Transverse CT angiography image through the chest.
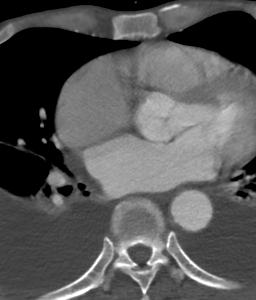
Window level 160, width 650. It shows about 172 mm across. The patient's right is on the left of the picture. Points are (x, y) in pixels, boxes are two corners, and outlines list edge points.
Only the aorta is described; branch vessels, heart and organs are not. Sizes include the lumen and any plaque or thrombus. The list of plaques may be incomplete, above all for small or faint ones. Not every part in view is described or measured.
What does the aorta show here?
[{"segment": "descending aorta", "location": "outline (185, 191) (198, 191) (202, 193) (208, 199) (211, 207) (211, 216) (208, 221) (203, 227) (196, 230) (187, 229) (176, 222) (171, 212) (172, 203)", "finding": "not aneurysmal, dissected or narrowed", "size": "27 x 26 mm", "patent lumen": "about 260 HU"}]